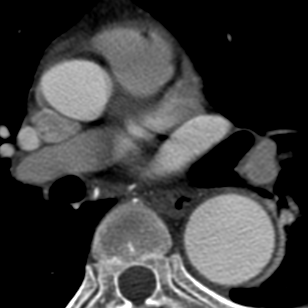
CT angiography of the chest, axial slice.
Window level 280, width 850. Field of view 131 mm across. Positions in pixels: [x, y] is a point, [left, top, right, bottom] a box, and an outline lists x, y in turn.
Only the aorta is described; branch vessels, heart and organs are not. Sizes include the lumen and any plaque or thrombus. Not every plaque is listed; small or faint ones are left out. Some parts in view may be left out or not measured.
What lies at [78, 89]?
Contrast-filled lumen of the ascending aorta.
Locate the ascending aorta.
[41, 61, 111, 120].
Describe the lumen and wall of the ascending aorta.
Contrast-filled lumen: near 430 HU.
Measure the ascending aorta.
Short axis about 25 mm (oblique cut).
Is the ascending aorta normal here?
No aneurysm, dissection or stenosis.
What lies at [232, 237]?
Contrast-filled lumen of the descending aorta.
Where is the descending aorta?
[184, 195, 273, 283].
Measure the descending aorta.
Measuring 38 by 38 mm.
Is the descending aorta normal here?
Aneurysm.
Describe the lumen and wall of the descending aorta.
Contrast-filled lumen: near 420 HU.